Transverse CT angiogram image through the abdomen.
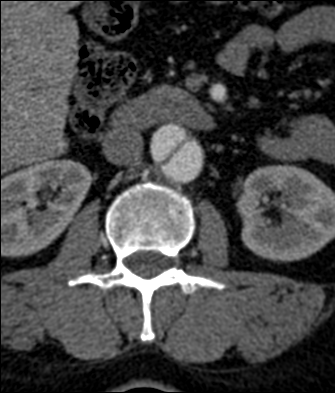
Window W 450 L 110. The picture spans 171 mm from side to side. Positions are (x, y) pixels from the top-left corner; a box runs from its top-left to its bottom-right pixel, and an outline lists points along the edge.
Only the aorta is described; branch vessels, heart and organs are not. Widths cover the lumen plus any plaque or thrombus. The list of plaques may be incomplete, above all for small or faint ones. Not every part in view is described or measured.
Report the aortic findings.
[{"segment": "abdominal aorta", "location": "(151, 124)-(202, 181)", "finding": "dissection, with two lumens", "size": "measuring 32 by 23 mm", "true lumen": "outline (168, 124) (179, 126) (187, 138) (182, 139) (163, 160) (156, 161) (153, 159) (151, 151) (152, 138) (162, 126), on the right anterior side, about 180 HU", "false lumen": "(185, 164), on the left posterior side, near 180 HU"}]